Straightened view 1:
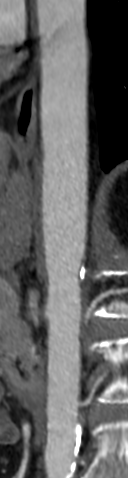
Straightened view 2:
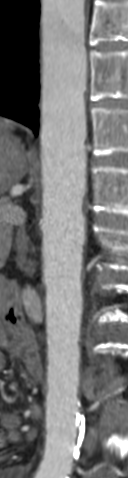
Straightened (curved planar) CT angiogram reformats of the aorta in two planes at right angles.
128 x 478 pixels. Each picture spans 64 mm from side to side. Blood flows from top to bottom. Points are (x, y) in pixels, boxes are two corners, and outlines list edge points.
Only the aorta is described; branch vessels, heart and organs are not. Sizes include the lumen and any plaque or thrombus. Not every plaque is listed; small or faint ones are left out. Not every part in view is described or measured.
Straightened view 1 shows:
Aorta from the descending thoracic part to the abdominal part (38, 0)-(88, 477): no aneurysm, dissection or stenosis, up to about 24 mm wide on this picture. Non-calcified wall material: outline (78, 398) (81, 400) (82, 418) (80, 422) (76, 419), near 100 HU. Calcified plaque: (73, 466); (78, 440); (82, 274).
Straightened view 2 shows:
Aorta from the descending thoracic part to the abdominal part (38, 0)-(89, 477): not aneurysmal, dissected or narrowed, up to about 24 mm wide on this picture. Calcified plaque: (76, 453).
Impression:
No aneurysm, dissection or stenosis here. Atherosclerosis, with calcified and non-calcified wall material.